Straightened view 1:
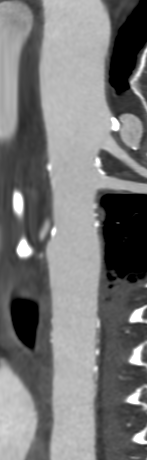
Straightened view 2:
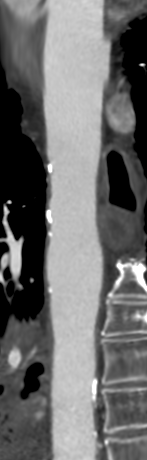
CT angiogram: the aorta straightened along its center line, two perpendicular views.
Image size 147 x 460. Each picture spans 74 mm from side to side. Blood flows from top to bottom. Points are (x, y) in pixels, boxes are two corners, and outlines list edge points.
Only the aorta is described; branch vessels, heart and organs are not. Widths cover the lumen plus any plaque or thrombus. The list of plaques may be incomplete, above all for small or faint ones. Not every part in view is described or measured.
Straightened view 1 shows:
Aorta from the ascending part to the descending thoracic part outline (42, 0) (104, 5) (110, 33) (104, 100) (122, 126) (111, 135) (113, 149) (97, 155) (106, 174) (92, 200) (100, 213) (95, 459) (50, 459) (54, 351) (46, 248) (54, 194) (41, 105): not aneurysmal, dissected or narrowed, greatest width here about 33 mm. Calcified plaque: (49, 167); (53, 231); (96, 224); (96, 352); (97, 161); (115, 122).
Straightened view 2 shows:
Aorta from the ascending part to the descending thoracic part outline (46, 0) (102, 0) (102, 31) (109, 41) (94, 183) (102, 258) (93, 326) (95, 459) (53, 459) (55, 340) (46, 288) (46, 210) (52, 186) (45, 168) (49, 158) (43, 99): single lumen, without aneurysm or stenosis, up to about 33 mm wide on this picture. Calcified plaque: (48, 214); (50, 169); (94, 387).
IMPRESSION
No aneurysm, dissection or stenosis here. Atherosclerosis, with aortic wall calcification.